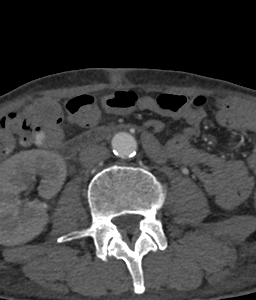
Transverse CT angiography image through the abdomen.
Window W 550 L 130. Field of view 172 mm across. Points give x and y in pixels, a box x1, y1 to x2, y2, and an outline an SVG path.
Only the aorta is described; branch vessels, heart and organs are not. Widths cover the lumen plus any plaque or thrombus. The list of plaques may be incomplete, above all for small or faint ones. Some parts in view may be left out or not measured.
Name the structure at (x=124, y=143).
Lumen of the abdominal aorta.
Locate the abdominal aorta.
x1=113 y1=133 x2=135 y2=156.
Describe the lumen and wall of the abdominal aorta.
Lumen: near 200 HU. Calcified plaque: (x=115, y=152), on the right posterior side; (x=133, y=154), along the left posterior wall.
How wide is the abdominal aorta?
About 16 mm across.
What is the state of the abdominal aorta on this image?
Not aneurysmal, dissected or narrowed.